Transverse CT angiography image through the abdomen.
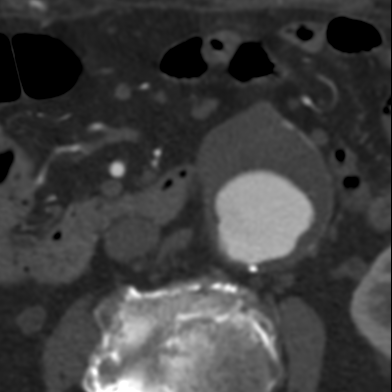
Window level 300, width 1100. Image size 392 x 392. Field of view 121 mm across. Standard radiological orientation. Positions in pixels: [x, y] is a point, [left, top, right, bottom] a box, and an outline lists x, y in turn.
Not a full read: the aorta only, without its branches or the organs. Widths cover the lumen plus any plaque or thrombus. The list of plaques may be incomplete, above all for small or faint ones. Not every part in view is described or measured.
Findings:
Abdominal aorta outline [241, 111, 272, 111, 287, 117, 315, 145, 324, 165, 328, 189, 328, 207, 320, 234, 299, 255, 273, 261, 260, 270, 252, 270, 227, 254, 201, 182, 201, 151, 208, 135, 226, 117]: aneurysmal dilatation, short axis about 38 mm (oblique cut). Lumen: [261, 216], on the posterior side. Non-calcified plaque or thrombus: [255, 143], on the anterior side. Wall calcification: [253, 268], on the posterior side.
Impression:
Aneurysm of the abdominal aorta. Calcified plaque and non-calcified plaque or thrombus.